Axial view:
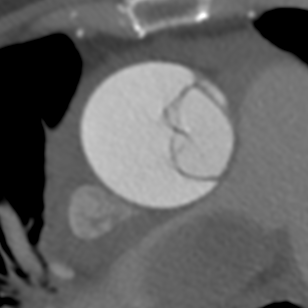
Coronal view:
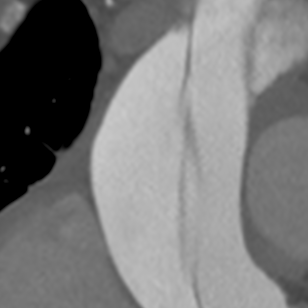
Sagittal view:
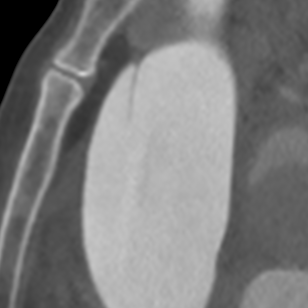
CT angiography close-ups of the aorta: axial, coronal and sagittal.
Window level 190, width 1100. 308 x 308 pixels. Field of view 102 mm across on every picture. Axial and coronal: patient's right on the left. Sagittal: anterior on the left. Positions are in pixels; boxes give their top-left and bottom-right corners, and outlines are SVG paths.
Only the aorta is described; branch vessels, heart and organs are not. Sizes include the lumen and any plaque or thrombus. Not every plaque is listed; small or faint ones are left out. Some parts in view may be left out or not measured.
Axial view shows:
Ascending aorta outline M151 60L185 66L210 80L226 96V109L234 125V147L218 183L207 194L175 208H147L119 198L90 169L80 143L82 108L94 88L124 66Z: dissected and aneurysmal, 52 x 49 mm. True lumen: (x=203, y=136), along the left wall, about 390 HU. False lumen: (x=125, y=135), along the right wall, about 440 HU.
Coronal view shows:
Aorta from the ascending part to the arch outline M186 0L307 5V56L255 97L248 119L240 215L250 255L280 287L266 307H140L108 255L98 225L88 169L94 134L136 59L165 31L190 17L184 11Z: aneurysm with dissection, greatest width here about 51 mm. True lumen: (x=213, y=176). False lumen: (x=135, y=164); (x=279, y=43).
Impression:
Aneurysm with dissection of the ascending aorta and aortic arch. The ascending aorta is involved: Stanford type A.